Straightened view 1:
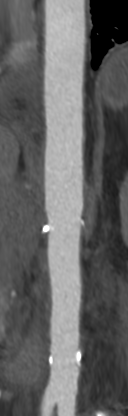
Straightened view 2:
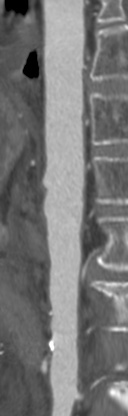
Straightened (curved planar) CT angiography reformats of the aorta in two planes at right angles.
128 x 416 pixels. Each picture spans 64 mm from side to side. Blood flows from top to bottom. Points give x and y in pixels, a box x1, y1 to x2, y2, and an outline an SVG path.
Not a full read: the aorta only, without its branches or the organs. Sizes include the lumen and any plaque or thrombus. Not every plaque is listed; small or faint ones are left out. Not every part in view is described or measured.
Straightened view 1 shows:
Aorta from the descending thoracic part to the abdominal part outline M46 0H83L80 158L81 183L87 185L81 193L80 215L84 221L78 231L77 344L81 359L73 415H58V407H47L44 401L52 374L49 360L53 305L49 234L43 229L48 222L44 79Z: no aneurysm, dissection or stenosis, up to about 19 mm wide on this picture. Calcified plaque: (x=46, y=228); (x=51, y=360); (x=78, y=356).
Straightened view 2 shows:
Aorta from the descending thoracic part to the abdominal part outline M44 0H82L80 122L83 180L75 327L79 387L69 415H58L53 410L52 355L49 351L53 316L50 310L53 307L50 299L52 261L44 207L48 192L44 183L48 166Z: not aneurysmal, dissected or narrowed, greatest width here about 19 mm. Calcified plaque: (x=51, y=344).
Conclusion:
No aneurysm, dissection or stenosis here. Aortic wall calcification.